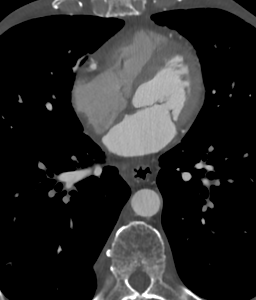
CT angiogram of the chest, axial slice.
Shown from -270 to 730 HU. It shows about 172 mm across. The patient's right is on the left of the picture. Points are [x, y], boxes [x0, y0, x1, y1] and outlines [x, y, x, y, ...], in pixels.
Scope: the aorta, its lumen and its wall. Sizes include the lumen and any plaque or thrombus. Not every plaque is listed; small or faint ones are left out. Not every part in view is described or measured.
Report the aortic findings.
Descending aorta: outline [141, 190, 152, 191, 158, 198, 158, 207, 151, 215, 137, 213, 132, 205, 133, 198]
- finding: no aneurysm, dissection or stenosis
- size: 18 x 17 mm